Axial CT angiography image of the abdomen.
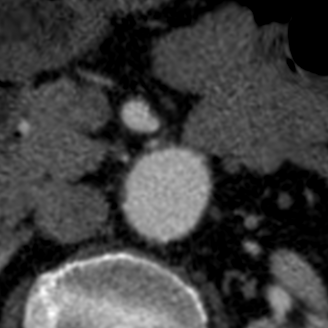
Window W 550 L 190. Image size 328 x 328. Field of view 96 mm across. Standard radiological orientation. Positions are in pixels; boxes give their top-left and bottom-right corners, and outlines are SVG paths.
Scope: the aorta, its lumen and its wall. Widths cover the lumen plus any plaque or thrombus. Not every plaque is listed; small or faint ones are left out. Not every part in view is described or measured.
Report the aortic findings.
Abdominal aorta: outline M166 149L189 151L196 156L206 170L208 189L197 218L182 233L157 238L143 233L133 223L126 200L129 177L136 165L145 156Z
- finding: not aneurysmal, dissected or narrowed
- size: diameter about 25 mm
- patent lumen: about 260 HU